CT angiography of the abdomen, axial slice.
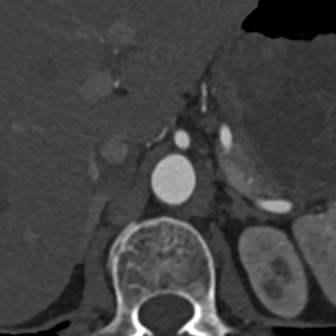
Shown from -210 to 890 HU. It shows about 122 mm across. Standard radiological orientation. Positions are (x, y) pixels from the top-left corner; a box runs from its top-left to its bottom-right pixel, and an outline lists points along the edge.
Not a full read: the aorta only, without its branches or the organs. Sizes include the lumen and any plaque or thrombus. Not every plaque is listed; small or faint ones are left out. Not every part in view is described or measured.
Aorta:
Abdominal aorta outline (170, 156) (182, 156) (193, 171) (191, 191) (178, 202) (165, 201) (153, 187) (153, 173) (157, 165): no aneurysm, dissection or stenosis, 17 x 15 mm.
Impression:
No aneurysm, dissection or stenosis here.